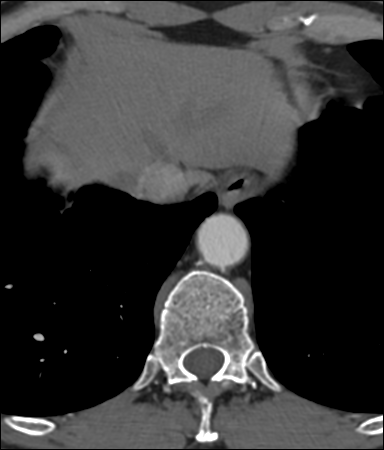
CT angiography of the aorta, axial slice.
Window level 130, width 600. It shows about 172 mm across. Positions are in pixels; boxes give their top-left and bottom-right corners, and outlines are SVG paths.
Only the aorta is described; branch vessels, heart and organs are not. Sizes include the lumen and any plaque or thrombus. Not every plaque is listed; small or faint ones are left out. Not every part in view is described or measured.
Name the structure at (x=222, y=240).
Lumen of the aorta.
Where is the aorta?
Outline M219 216L232 218L245 236L243 253L231 263H212L206 259L201 249L200 231L203 225L209 219Z.
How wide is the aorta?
22 x 20 mm.
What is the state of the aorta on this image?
Not aneurysmal, dissected or narrowed.
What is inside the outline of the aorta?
Lumen: near 240 HU.